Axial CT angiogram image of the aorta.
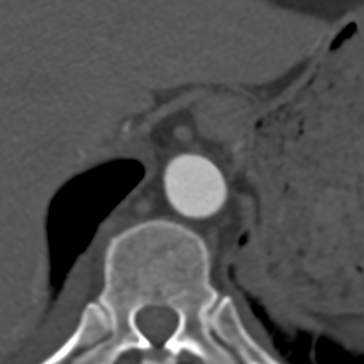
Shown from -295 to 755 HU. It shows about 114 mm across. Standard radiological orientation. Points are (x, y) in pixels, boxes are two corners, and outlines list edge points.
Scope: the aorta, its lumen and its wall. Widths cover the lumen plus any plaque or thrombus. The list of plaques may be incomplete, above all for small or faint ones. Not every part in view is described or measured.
FINDINGS
Aorta (165, 154)-(226, 217): unremarkable, measuring 21 by 19 mm. Contrast-filled lumen: near 440 HU.
Impression:
Normal aorta here.